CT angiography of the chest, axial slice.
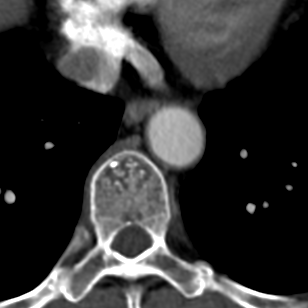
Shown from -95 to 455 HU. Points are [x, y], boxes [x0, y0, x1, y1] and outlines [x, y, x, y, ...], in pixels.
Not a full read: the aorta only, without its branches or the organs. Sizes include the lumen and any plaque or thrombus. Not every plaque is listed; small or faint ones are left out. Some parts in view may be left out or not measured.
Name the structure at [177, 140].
Patent lumen of the descending aorta.
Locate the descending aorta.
Outline [158, 105, 178, 105, 185, 108, 200, 124, 200, 154, 183, 167, 164, 163, 151, 150, 147, 127, 149, 118, 155, 113].
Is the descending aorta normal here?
No aneurysm, dissection or stenosis.
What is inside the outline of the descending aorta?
Patent lumen: about 270 HU.